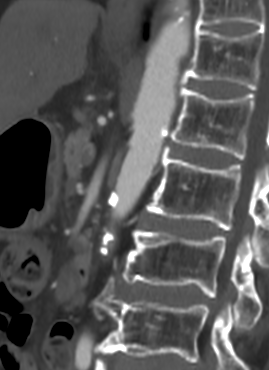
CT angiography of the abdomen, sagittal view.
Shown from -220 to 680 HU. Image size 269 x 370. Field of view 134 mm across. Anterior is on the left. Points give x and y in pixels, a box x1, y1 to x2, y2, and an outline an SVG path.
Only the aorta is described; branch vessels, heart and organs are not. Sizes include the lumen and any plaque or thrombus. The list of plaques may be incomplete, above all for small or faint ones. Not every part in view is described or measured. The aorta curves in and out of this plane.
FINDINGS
Aorta from the descending thoracic part to the abdominal part outline M163 5L187 6L185 67L175 70L168 134L160 140L153 177L131 207L117 212L114 207L107 206L109 192L118 184L122 163L133 146L134 111L142 92L148 52Z: not aneurysmal, dissected or narrowed, only partly in this plane. Contrast-filled lumen: (x=154, y=107), about 370 HU. Non-calcified wall material: (x=181, y=63), about 100 HU. Wall calcification: (x=113, y=201); (x=164, y=133).
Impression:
No aneurysm, dissection or stenosis here. Atherosclerosis, with calcified and non-calcified wall material.